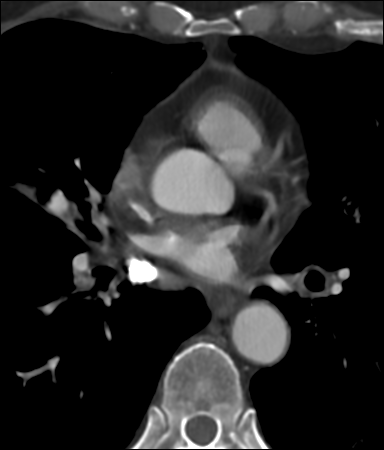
CT angiography of the chest, axial slice.
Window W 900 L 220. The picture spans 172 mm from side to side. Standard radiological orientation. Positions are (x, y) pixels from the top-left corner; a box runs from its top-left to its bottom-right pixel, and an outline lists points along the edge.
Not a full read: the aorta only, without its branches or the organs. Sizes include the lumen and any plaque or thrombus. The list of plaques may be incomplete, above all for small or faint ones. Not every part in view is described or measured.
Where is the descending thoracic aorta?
(234, 306)-(285, 362).
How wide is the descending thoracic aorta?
About 24 mm across.
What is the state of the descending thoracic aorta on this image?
Single lumen, without aneurysm or stenosis.
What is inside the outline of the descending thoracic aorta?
Contrast-filled lumen: near 330 HU.